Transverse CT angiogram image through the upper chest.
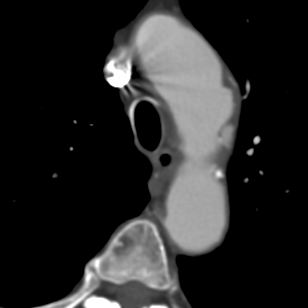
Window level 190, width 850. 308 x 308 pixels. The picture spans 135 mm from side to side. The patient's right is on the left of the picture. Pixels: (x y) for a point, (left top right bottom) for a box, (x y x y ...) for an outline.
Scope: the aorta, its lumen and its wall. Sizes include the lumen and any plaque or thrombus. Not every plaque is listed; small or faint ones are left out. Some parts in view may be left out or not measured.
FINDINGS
Aortic arch outline (154 15 174 18 194 32 229 73 240 101 240 115 220 180 223 226 218 239 203 249 183 248 166 228 168 197 186 160 183 138 168 101 148 77 142 60 132 52 140 26): no aneurysm, dissection or stenosis, cut lengthwise, about 29 mm wide. Non-calcified wall material: outline (227 144 229 156 226 167 223 169 220 165 211 164 210 156 220 145); outline (221 69 229 73 232 89 237 92 240 101 240 115 233 128 224 126 232 111 233 102 232 90 221 83). Wall calcification: (218 173).
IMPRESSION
No aneurysm, dissection or stenosis here. Calcified plaque and non-calcified plaque or thrombus.